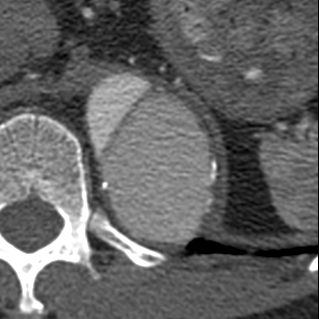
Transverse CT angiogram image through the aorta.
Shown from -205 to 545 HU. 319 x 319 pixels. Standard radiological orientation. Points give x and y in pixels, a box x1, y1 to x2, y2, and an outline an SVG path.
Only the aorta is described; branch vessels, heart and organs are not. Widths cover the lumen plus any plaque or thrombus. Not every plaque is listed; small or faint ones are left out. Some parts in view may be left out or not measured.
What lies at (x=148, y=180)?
False lumen of the aorta.
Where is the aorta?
x1=85 y1=72 x2=217 y2=244.
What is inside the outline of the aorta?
True lumen: outline M117 72L138 74L150 87L134 108L128 109L130 115L107 137L105 146L94 147L87 128V102L92 88L103 77Z, on the right anterior side, near 280 HU. False lumen: outline M161 91L194 114L214 180L210 206L182 244L139 239L143 230L122 225L104 176L108 160L96 158L97 148L117 151L112 135L129 120H143L133 116L135 105Z, along the left posterior wall, about 190 HU. Wall calcification: (x=104, y=184), on the right posterior side; (x=214, y=165), along the left wall.
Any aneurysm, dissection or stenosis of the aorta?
Dissection.